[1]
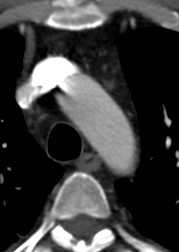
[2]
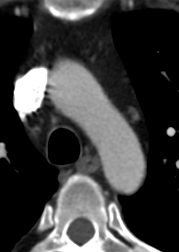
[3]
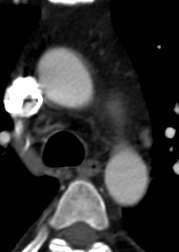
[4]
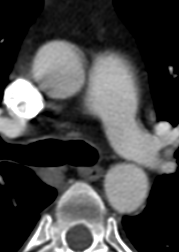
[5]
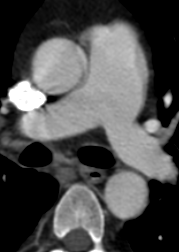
CT angiogram of the aorta, axial stack going downward.
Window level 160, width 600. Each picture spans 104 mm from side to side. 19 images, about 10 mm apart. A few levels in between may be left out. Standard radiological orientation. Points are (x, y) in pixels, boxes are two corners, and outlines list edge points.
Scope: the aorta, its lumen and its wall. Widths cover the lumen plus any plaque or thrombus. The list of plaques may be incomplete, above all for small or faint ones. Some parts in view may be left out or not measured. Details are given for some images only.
Image 1. Aortic arch outline (77, 75) (84, 75) (97, 84) (112, 100) (127, 122) (132, 137) (132, 155) (131, 163) (126, 169) (117, 169) (104, 158) (62, 104) (62, 99) (67, 94) (74, 92) (75, 77): normal, cut lengthwise, about 24 mm wide.
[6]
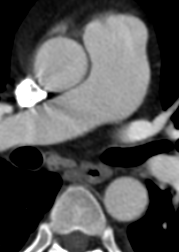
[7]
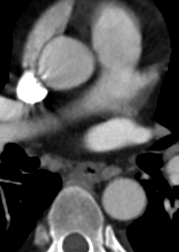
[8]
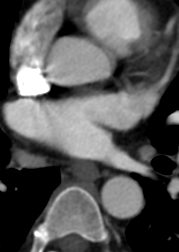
Image 7. Proximal ascending aorta (38, 37)-(92, 86): not aneurysmal, dissected or narrowed, 32 x 29 mm. Descending aorta (104, 180)-(144, 218): unremarkable, about 23 mm across.
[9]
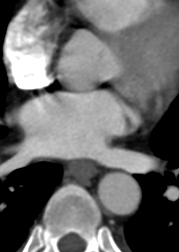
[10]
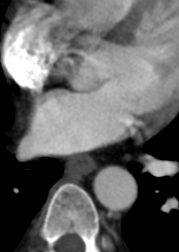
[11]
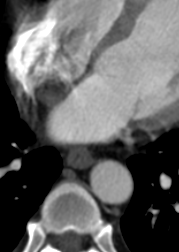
Image 11. Descending aorta (92, 162)-(130, 202): unremarkable, measuring 25 by 22 mm.
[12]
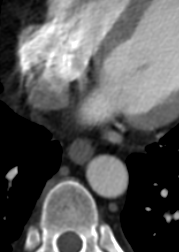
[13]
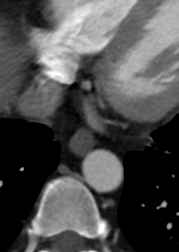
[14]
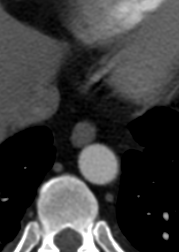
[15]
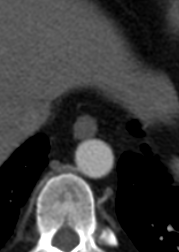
Image 15. Descending aorta (77, 140)-(112, 175): normal, diameter about 21 mm.
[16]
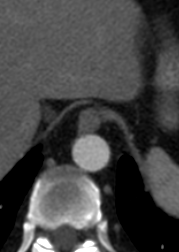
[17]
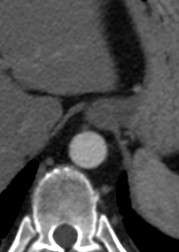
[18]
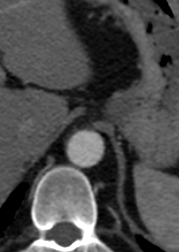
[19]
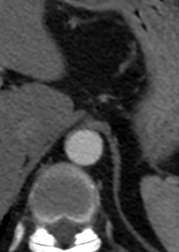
Image 18. Descending aorta (69, 131)-(101, 165): normal, measuring 21 by 19 mm.
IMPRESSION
No aneurysm, dissection or stenosis on these images.